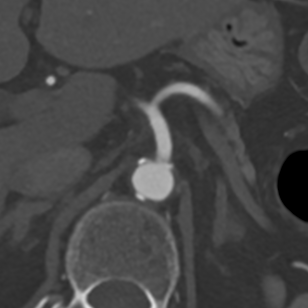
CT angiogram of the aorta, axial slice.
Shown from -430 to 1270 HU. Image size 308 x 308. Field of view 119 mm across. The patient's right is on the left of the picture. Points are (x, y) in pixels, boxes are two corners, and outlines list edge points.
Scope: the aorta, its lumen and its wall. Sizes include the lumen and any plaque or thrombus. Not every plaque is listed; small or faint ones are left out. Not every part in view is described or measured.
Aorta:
Aorta (132, 150)-(174, 201): single lumen, without aneurysm or stenosis, measuring 20 by 16 mm. Contrast-filled lumen: outline (144, 164) (157, 164) (171, 169) (174, 187) (162, 201) (147, 199) (142, 192) (133, 188) (133, 171), near 700 HU.
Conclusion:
No aneurysm, dissection or stenosis here.